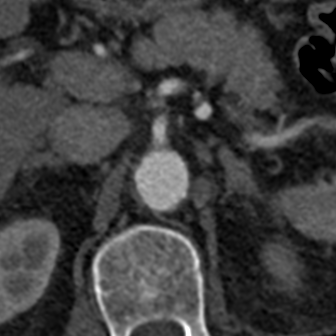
Transverse CT angiogram image through the aorta.
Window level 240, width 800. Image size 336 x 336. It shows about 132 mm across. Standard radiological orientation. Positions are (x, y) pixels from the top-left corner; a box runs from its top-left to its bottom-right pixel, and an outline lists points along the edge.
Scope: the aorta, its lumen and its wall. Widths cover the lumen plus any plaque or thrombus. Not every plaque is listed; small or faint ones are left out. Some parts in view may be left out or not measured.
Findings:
Aorta (137, 153)-(187, 208): no aneurysm, dissection or stenosis, measuring 23 by 20 mm.
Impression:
No aneurysm, dissection or stenosis here.